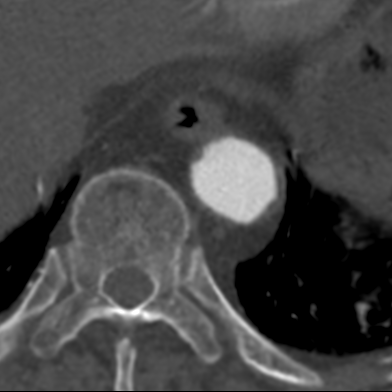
CT angiogram of the aorta, axial slice.
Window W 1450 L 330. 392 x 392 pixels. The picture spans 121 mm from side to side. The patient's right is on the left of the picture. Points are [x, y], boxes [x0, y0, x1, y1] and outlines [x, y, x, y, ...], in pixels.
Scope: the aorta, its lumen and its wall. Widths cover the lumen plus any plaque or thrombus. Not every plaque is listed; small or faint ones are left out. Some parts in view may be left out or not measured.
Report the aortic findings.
Aorta [190, 136, 282, 228]: no aneurysm, dissection or stenosis, about 28 mm across.